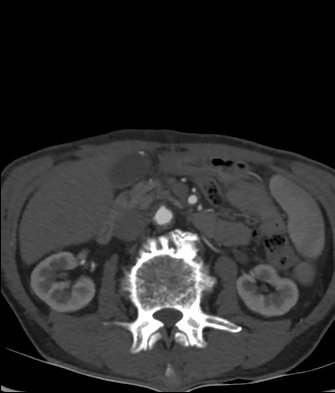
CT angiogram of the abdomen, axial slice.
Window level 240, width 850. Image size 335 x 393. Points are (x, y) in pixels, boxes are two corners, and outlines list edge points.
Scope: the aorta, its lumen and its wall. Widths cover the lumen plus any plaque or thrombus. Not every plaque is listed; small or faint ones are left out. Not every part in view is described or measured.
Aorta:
Abdominal aorta (156, 207)-(171, 223): single lumen, without aneurysm or stenosis.
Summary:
No aneurysm, dissection or stenosis here.